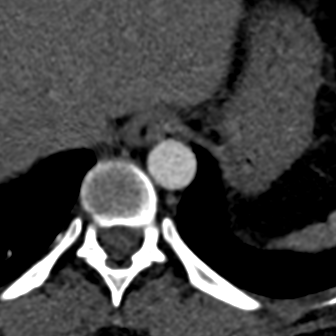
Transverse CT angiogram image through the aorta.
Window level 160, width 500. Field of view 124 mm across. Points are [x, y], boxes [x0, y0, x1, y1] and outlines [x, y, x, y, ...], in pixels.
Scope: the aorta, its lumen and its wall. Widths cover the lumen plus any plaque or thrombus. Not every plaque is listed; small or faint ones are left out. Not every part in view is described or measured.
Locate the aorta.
[149, 140, 195, 187].
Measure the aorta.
Diameter about 18 mm.
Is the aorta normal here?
Unremarkable.
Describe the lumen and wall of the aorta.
Patent lumen: near 250 HU.